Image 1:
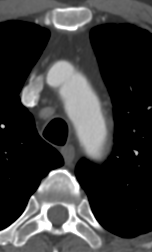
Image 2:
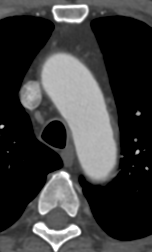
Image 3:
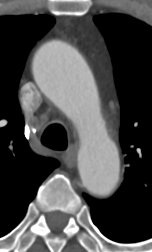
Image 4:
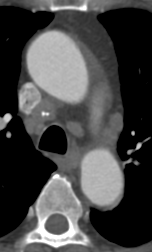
Axial CT angiography series of the aorta from top to bottom.
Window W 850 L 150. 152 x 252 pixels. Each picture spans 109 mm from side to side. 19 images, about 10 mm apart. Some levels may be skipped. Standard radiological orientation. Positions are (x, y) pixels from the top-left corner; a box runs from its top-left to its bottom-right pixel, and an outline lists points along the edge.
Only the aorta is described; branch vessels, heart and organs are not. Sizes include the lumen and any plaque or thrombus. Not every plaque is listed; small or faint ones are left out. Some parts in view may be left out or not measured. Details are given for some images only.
Image 1. Aortic arch outline (60, 61) (65, 61) (70, 64) (73, 70) (85, 79) (89, 88) (96, 97) (98, 104) (112, 120) (112, 138) (110, 147) (102, 159) (93, 159) (88, 157) (82, 150) (77, 130) (73, 120) (66, 110) (65, 100) (60, 94) (59, 89) (47, 82) (47, 75) (50, 69): not aneurysmal, dissected or narrowed, seen along its length, about 26 mm in width. Non-calcified wall material: (106, 144).
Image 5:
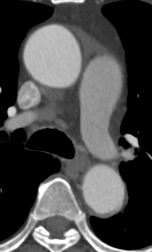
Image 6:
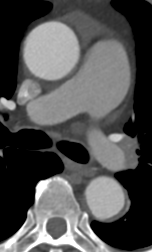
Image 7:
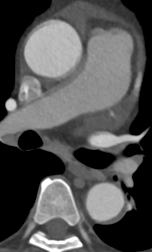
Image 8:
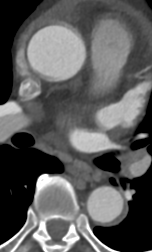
Image 8. Ascending aorta (28, 26)-(85, 79): mild dilatation, measuring 42 by 38 mm. Descending thoracic aorta (88, 187)-(126, 224): not aneurysmal, dissected or narrowed, measuring 28 by 27 mm. Patent lumen: (105, 204). Non-calcified wall material: (120, 216), along the left posterior wall.
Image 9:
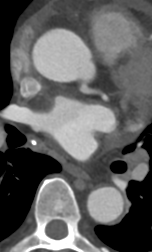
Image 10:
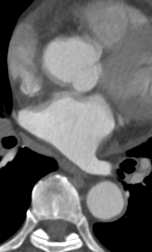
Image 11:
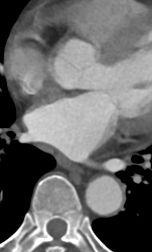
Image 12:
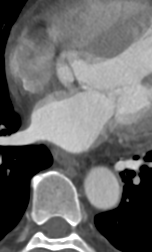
Image 12. Descending thoracic aorta (86, 168)-(121, 206): single lumen, without aneurysm or stenosis, measuring 28 by 26 mm. Non-calcified wall material: (119, 181), on the left anterior side.
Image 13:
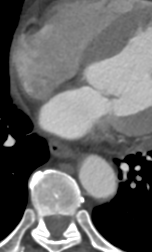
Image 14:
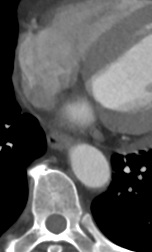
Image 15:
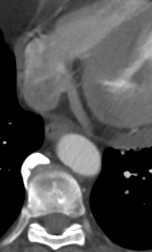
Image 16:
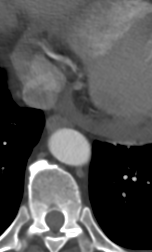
Image 14. Descending thoracic aorta (72, 145)-(109, 191): single lumen, without aneurysm or stenosis, about 24 mm wide, cut at a slant. Non-calcified wall material: (98, 189), along the posterior wall.
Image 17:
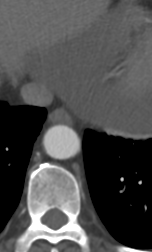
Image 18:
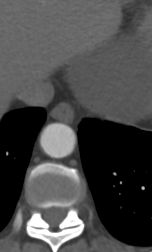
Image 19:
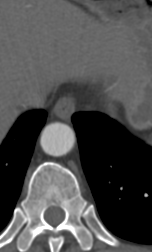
Image 19. Descending thoracic aorta (41, 124)-(72, 154): normal, measuring 24 by 22 mm.
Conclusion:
Mild dilatation of the ascending aorta, aortic arch and descending thoracic aorta, seen from images 3 to 8. No dissection or stenosis on these images. Non-calcified plaque or thrombus.